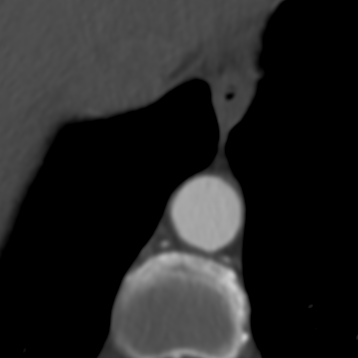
CT angiography of the aorta, axial slice.
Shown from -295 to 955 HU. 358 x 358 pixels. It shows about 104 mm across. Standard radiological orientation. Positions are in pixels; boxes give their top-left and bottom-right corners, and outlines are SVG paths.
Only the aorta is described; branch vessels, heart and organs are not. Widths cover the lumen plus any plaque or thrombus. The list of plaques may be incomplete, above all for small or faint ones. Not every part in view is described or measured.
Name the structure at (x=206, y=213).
Contrast-filled lumen of the aorta.
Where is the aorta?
x1=172 y1=175 x2=240 y2=250.
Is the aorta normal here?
Not aneurysmal, dissected or narrowed.
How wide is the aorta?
Measuring 22 by 20 mm.
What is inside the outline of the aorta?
Contrast-filled lumen: near 510 HU.